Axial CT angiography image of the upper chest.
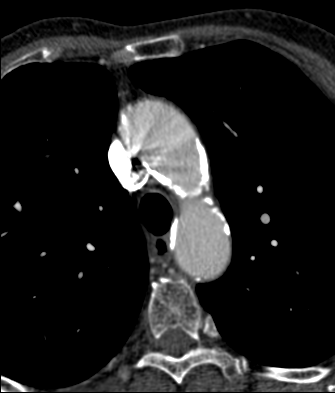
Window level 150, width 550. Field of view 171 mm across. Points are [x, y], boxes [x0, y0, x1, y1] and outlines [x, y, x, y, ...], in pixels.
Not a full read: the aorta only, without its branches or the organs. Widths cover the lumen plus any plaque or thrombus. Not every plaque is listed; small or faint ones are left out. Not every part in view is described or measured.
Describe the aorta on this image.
Aortic arch: outline [144, 101, 159, 101, 176, 110, 205, 151, 209, 186, 203, 194, 226, 221, 228, 256, 222, 269, 203, 281, 196, 281, 169, 247, 168, 233, 181, 214, 182, 200, 150, 176, 121, 142, 121, 112, 131, 102]
- finding: no dissection or stenosis seen; the true width is hard to judge on this cut
- size: seen along its length, about 33 mm in width
- patent lumen: outline [144, 101, 170, 106, 195, 133, 190, 138, 198, 170, 190, 176, 199, 180, 190, 189, 186, 190, 174, 173, 167, 176, 155, 168, 165, 160, 163, 156, 149, 160, 143, 156, 140, 148, 147, 122, 138, 132, 129, 130, 127, 118]; outline [195, 197, 201, 198, 203, 205, 210, 210, 211, 214, 215, 214, 219, 218, 219, 223, 223, 224, 223, 236, 228, 241, 226, 262, 218, 273, 207, 278, 194, 273, 189, 274, 178, 263, 174, 252, 176, 242, 181, 235, 178, 223, 182, 203]
- calcified plaque: [160, 178]; [173, 230]